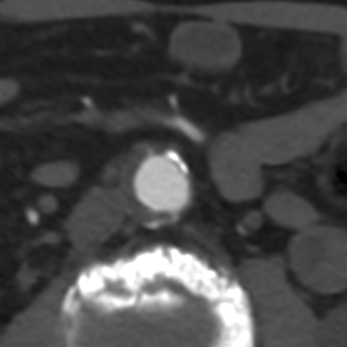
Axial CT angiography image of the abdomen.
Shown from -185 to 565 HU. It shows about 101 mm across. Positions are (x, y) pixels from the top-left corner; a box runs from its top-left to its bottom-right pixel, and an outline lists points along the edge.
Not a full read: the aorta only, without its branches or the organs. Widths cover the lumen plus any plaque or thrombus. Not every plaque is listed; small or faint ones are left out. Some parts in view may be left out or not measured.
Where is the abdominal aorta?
Outline (164, 151) (174, 151) (186, 165) (186, 202) (173, 226) (148, 228) (125, 198) (125, 172) (141, 153).
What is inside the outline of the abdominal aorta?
Lumen: (160, 185), near 360 HU. Non-calcified wall material: (138, 207), along the right posterior wall; (165, 214), on the posterior side. Wall calcification: (173, 156), along the left anterior wall.
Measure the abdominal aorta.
About 18 mm wide, cut at a slant.
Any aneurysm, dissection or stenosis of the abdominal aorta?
No aneurysm, dissection or stenosis.